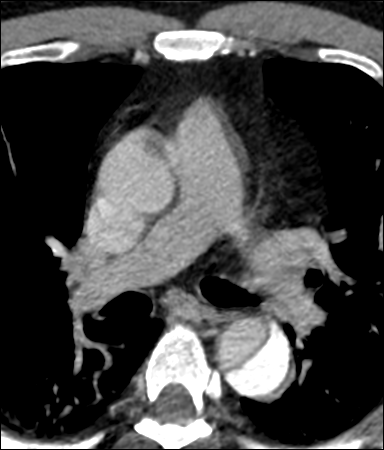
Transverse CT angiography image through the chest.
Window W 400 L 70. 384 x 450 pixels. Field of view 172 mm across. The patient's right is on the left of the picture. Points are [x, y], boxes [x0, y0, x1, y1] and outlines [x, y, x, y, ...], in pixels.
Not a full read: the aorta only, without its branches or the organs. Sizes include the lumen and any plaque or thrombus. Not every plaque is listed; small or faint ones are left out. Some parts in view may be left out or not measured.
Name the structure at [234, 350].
True lumen of the descending thoracic aorta.
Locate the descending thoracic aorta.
[219, 320, 293, 396].
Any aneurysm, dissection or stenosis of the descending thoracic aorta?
Dissected, with a true and a false lumen.
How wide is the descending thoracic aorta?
About 34 mm across.
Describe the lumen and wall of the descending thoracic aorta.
True lumen: outline [241, 322, 250, 329, 257, 327, 258, 333, 263, 331, 263, 338, 243, 359, 235, 363, 231, 363, 230, 359, 222, 360, 219, 351, 226, 332, 236, 332, 237, 336, 229, 337, 235, 341, 255, 339, 253, 336, 242, 335, 245, 329, 238, 329], on the right anterior side, about 170 HU. False lumen: outline [270, 324, 275, 324, 287, 341, 287, 371, 279, 385, 270, 393, 243, 395, 225, 378, 225, 374, 233, 369, 239, 369, 246, 360, 255, 356, 266, 345, 270, 336], along the left posterior wall, near 290 HU.